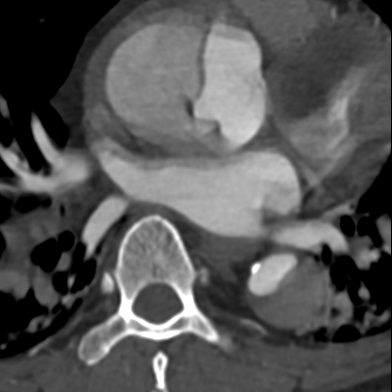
Axial CT angiography image of the chest.
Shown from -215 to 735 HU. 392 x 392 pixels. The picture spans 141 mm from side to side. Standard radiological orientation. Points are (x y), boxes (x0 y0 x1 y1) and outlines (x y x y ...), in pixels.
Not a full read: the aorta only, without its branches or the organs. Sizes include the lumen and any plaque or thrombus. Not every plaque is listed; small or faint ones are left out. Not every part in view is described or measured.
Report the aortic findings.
[{"segment": "proximal ascending aorta", "location": "outline (153 24 189 26 200 34 219 28 227 36 266 98 264 122 247 143 230 141 224 145 207 145 196 137 168 135 146 124 128 121 112 106 106 81 115 51 136 32)", "finding": "dissection", "size": "short axis about 41 mm (oblique cut)", "true lumen": "(233 99), on the left side, near 460 HU", "false lumen": "outline (154 24 177 28 188 26 200 36 200 40 152 122 147 125 128 121 115 109 106 90 106 81 115 51 136 32), along the right anterior wall, near 280 HU"},
{"segment": "descending thoracic aorta", "location": "outline (273 254 291 254 301 262 314 262 322 271 324 299 314 319 291 326 269 322 259 314 259 299 250 288 250 268)", "finding": "dissected, with a true and a false lumen", "size": "diameter about 27 mm", "true lumen": "outline (273 254 291 254 296 264 271 294 256 294 250 288 250 268), along the right anterior wall, about 470 HU", "false lumen": "outline (304 262 314 262 322 272 324 299 318 314 299 326 265 320 259 314 259 306 274 292 284 288), along the left posterior wall, about 140 HU"}]
The ascending aorta is involved: Stanford type A.